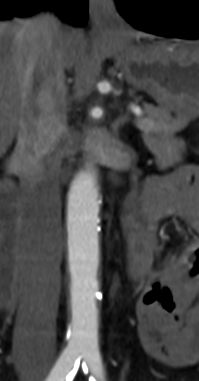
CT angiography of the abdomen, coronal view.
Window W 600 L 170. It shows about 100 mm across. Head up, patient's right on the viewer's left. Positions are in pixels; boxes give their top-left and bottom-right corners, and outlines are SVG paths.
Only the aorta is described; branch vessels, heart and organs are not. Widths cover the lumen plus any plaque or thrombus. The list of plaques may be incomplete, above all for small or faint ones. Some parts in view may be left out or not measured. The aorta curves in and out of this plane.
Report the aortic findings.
Abdominal aorta x1=65 y1=173 x2=102 y2=350: no aneurysm, dissection or stenosis, up to about 16 mm wide on this picture. Calcified plaque: (x=68, y=334); (x=98, y=228); (x=99, y=295).